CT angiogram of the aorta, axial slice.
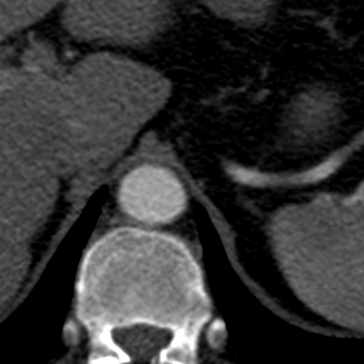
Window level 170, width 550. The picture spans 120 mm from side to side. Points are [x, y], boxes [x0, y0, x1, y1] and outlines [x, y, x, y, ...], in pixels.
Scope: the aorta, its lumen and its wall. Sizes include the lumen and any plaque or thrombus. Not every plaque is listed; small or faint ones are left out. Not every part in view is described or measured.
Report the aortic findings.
[{"segment": "aorta", "location": "[119, 166, 183, 222]", "finding": "normal", "size": "measuring 22 by 19 mm"}]